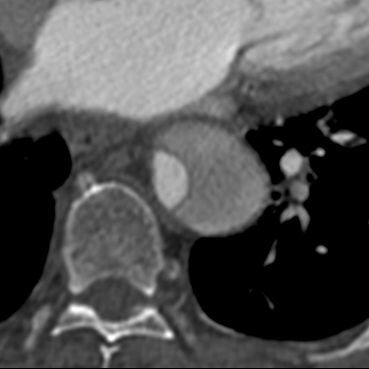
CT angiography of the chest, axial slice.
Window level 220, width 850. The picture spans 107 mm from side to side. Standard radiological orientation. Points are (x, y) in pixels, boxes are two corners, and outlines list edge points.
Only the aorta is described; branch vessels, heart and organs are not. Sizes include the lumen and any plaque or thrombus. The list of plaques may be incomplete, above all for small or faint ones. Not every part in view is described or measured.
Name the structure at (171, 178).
True lumen of the descending thoracic aorta.
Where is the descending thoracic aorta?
(153, 123)-(265, 232).
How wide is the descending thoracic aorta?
About 28 mm wide, cut at a slant.
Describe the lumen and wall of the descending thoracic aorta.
True lumen: (171, 178), on the right side, about 360 HU. False lumen: (229, 195), about 180 HU.
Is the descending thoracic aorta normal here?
Dissection, with two lumens.